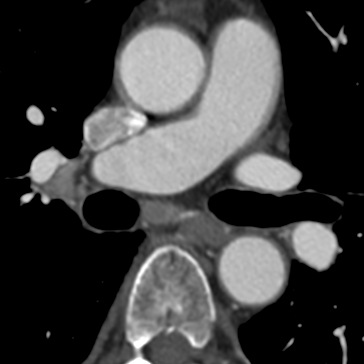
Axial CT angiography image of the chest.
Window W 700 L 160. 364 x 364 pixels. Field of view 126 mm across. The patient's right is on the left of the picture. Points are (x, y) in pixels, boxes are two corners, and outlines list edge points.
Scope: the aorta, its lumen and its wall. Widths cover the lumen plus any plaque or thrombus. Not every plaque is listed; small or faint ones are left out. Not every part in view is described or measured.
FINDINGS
Ascending aorta (121, 30)-(201, 108): single lumen, without aneurysm or stenosis, 28 x 27 mm.
Descending aorta (221, 239)-(281, 300): no aneurysm, dissection or stenosis, measuring 23 by 21 mm. Lumen: about 310 HU.
IMPRESSION
No aneurysm, dissection or stenosis here.